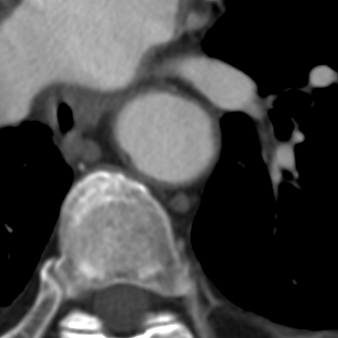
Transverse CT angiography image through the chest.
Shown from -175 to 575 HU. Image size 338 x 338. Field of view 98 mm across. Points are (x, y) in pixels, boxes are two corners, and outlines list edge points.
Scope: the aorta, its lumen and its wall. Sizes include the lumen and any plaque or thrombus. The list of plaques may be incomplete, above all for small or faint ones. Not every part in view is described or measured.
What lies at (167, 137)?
Lumen of the descending thoracic aorta.
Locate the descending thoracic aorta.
Outline (150, 86) (174, 86) (190, 93) (207, 110) (214, 126) (214, 150) (207, 164) (190, 181) (174, 188) (150, 188) (134, 181) (118, 165) (111, 149) (111, 125) (118, 109) (134, 93).
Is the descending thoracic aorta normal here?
Not aneurysmal, dissected or narrowed.
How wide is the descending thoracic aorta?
About 30 mm across.
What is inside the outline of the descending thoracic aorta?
Lumen: outline (148, 93) (181, 97) (193, 102) (209, 118) (213, 151) (194, 177) (162, 181) (143, 174) (132, 163) (129, 152) (120, 146) (116, 137) (120, 112) (139, 95), about 300 HU. Non-calcified wall material: (124, 159), on the right posterior side; (178, 92), on the anterior side.